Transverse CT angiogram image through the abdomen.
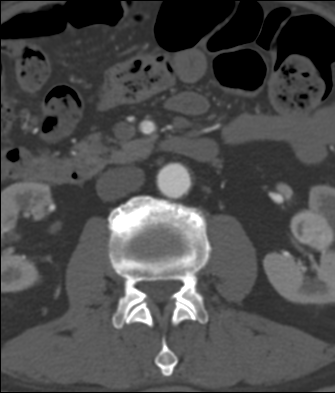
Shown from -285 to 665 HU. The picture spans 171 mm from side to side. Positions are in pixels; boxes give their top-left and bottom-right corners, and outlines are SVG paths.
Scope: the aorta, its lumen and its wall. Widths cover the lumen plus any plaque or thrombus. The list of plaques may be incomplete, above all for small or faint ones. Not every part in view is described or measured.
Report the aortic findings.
Abdominal aorta: x1=157 y1=162 x2=192 y2=198
- finding: not aneurysmal, dissected or narrowed
- size: 19 x 18 mm